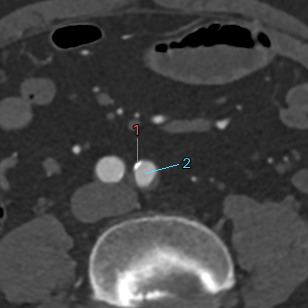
Axial CT angiogram image of the lower abdomen.
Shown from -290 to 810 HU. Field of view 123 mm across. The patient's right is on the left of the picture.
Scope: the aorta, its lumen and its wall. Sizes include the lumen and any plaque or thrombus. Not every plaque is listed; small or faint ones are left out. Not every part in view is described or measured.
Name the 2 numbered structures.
1. Wall calcification in the left iliac artery.
2. Contrast-filled lumen of the left iliac artery.
No dissection or stenosis here. Atherosclerosis, with aortic wall calcification.